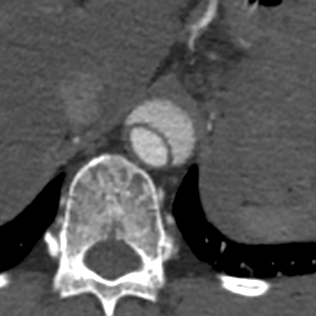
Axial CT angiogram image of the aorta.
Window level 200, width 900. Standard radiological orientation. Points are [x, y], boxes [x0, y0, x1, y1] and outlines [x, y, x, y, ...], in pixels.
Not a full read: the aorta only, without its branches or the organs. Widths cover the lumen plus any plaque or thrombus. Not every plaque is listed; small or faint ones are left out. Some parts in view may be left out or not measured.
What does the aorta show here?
Aorta: [127, 101, 191, 165]
- finding: dissection
- true lumen: outline [139, 127, 151, 131, 163, 141, 167, 153, 162, 165, 151, 165, 141, 160, 134, 151, 132, 133], along the right posterior wall, near 410 HU
- false lumen: outline [147, 101, 169, 101, 181, 113, 186, 113, 191, 121, 191, 148, 186, 150, 188, 155, 180, 163, 173, 162, 169, 139, 153, 123, 127, 123, 132, 111], on the left anterior side, about 320 HU